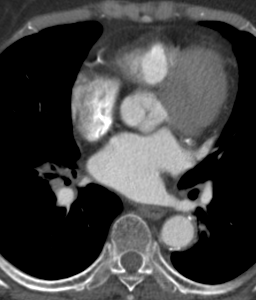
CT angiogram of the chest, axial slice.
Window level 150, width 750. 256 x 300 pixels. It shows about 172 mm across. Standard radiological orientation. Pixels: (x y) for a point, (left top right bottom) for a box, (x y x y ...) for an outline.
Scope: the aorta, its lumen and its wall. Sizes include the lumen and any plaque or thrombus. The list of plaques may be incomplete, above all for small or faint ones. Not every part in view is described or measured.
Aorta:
Descending thoracic aorta (162 215 195 249): single lumen, without aneurysm or stenosis, 26 x 21 mm. Patent lumen: outline (177 216 188 219 192 226 192 237 186 244 184 244 183 241 176 245 173 242 167 244 163 239 163 228 169 220). Calcified plaque: (189 218), on the left anterior side.
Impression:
No aneurysm, dissection or stenosis here. Atherosclerosis, with aortic wall calcification.